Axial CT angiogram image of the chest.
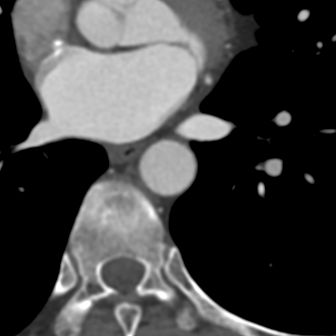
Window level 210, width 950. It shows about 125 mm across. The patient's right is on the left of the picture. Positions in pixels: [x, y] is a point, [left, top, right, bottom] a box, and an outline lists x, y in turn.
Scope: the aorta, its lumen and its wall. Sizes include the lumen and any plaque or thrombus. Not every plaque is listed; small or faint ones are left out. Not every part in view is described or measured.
FINDINGS
Descending aorta [139, 139, 194, 194]: single lumen, without aneurysm or stenosis, 21 x 21 mm.
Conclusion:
No aneurysm, dissection or stenosis here.